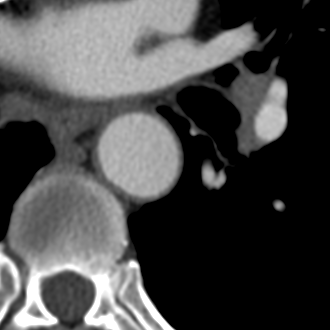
CT angiogram of the chest, axial slice.
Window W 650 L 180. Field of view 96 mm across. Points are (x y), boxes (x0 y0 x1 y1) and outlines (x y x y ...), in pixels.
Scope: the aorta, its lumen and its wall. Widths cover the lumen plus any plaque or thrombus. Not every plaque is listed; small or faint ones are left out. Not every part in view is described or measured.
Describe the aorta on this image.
Descending thoracic aorta outline (127 110 147 110 163 117 177 131 184 148 184 165 177 182 163 196 146 203 127 203 111 196 97 182 90 165 90 147 97 131 111 117): single lumen, without aneurysm or stenosis, measuring 27 by 27 mm. Contrast-filled lumen: outline (128 114 156 119 172 135 177 168 174 178 158 194 132 194 109 180 102 168 100 140), near 290 HU. Non-calcified wall material: outline (120 113 123 118 99 139 99 162 109 181 132 195 147 197 146 203 127 203 111 196 97 182 90 165 90 147 97 131), along the right wall.